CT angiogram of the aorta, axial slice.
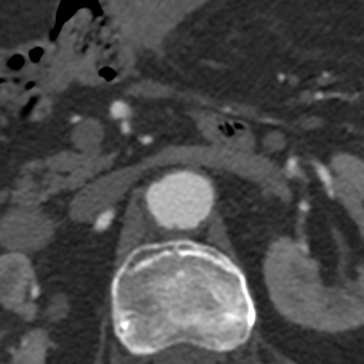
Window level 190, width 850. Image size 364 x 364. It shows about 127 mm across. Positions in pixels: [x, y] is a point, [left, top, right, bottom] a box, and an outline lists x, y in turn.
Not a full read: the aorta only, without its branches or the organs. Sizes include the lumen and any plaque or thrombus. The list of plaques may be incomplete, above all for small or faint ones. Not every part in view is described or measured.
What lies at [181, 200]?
Lumen of the aorta.
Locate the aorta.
Outline [186, 166, 200, 168, 213, 181, 215, 207, 204, 224, 192, 234, 168, 236, 147, 219, 145, 191, 154, 181].
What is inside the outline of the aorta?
Lumen: near 360 HU.
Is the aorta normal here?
Single lumen, without aneurysm or stenosis.
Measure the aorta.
Diameter about 25 mm.